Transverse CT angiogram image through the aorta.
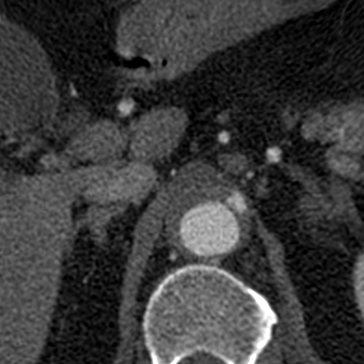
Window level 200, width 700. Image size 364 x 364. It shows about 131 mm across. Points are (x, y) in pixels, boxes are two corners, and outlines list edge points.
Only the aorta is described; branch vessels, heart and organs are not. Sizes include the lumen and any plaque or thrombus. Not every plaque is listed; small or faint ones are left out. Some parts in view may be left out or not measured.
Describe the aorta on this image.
Aorta (166, 187)-(247, 260): dissection, about 28 mm across. True lumen: outline (208, 201) (224, 205) (236, 221) (238, 239) (224, 253) (196, 254) (181, 237) (183, 217). False lumen: (195, 198), along the anterior wall, about 70 HU.